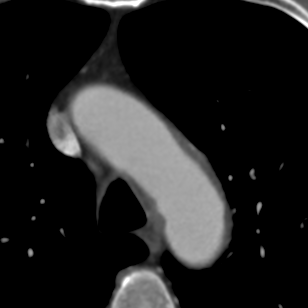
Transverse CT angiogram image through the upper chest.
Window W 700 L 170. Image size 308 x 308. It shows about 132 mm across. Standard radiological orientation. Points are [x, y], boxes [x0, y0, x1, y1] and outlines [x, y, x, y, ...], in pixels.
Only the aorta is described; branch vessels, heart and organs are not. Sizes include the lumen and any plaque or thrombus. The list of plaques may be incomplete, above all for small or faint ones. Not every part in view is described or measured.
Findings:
Aortic arch outline [97, 79, 105, 79, 138, 95, 207, 159, 224, 194, 224, 202, 231, 210, 229, 241, 210, 265, 190, 268, 178, 260, 166, 246, 155, 205, 145, 190, 127, 175, 98, 161, 73, 133, 72, 125, 64, 114, 69, 90, 83, 82]: not aneurysmal, dissected or narrowed, cut lengthwise, about 32 mm wide. Non-calcified wall material: outline [100, 79, 114, 84, 83, 86, 69, 105, 69, 122, 64, 114, 69, 90, 73, 86, 82, 86, 83, 82]; outline [169, 123, 185, 137, 185, 142, 190, 147, 198, 150, 207, 159, 220, 190, 216, 189, 199, 163, 178, 144, 167, 128]; outline [227, 208, 231, 212, 229, 241, 227, 246, 221, 249, 225, 229, 224, 211].
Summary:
No aneurysm, dissection or stenosis here. Atherosclerosis, with non-calcified plaque or thrombus.